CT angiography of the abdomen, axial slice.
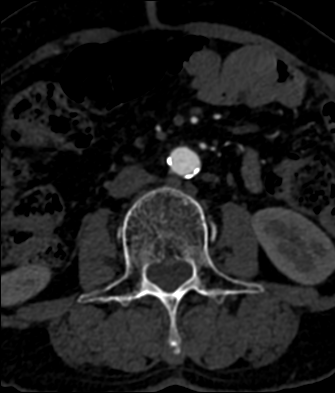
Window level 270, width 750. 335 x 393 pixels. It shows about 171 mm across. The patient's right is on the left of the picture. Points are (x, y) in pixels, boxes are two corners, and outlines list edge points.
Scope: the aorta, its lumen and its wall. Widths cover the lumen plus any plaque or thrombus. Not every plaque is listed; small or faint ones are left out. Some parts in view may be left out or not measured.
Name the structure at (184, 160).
Patent lumen of the abdominal aorta.
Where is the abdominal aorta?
(168, 148)-(201, 178).
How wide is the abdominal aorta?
Measuring 18 by 14 mm.
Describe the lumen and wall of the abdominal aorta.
Patent lumen: outline (177, 148) (188, 148) (198, 157) (199, 161) (190, 172) (187, 171) (183, 175) (172, 169) (171, 153). Wall calcification: (169, 161), on the right side; (188, 176), on the left posterior side.
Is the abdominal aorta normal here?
Single lumen, without aneurysm or stenosis.